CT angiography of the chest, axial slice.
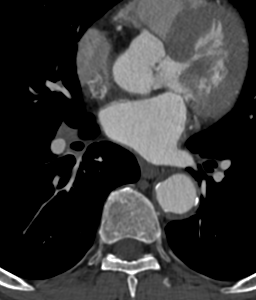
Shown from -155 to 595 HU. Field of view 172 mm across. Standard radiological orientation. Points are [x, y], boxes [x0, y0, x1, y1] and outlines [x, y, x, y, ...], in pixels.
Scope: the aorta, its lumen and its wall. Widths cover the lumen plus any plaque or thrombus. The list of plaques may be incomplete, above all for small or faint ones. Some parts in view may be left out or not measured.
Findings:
Descending aorta outline [168, 171, 178, 171, 185, 174, 196, 189, 198, 203, 194, 209, 185, 216, 172, 217, 166, 215, 154, 199, 154, 183, 161, 174]: mildly dilated, measuring 33 by 29 mm. Lumen: outline [176, 174, 181, 174, 189, 178, 195, 189, 196, 196, 193, 205, 181, 213, 164, 209, 157, 199, 156, 192, 161, 182]. Non-calcified plaque or thrombus: outline [168, 171, 179, 172, 163, 181, 156, 181, 161, 174], on the right anterior side; outline [192, 206, 194, 209, 185, 216, 172, 217, 169, 215, 170, 212, 181, 214], along the posterior wall. Wall calcification: [157, 186], along the right anterior wall; [196, 200], along the left wall.
Impression:
Mild dilatation of the descending aorta. Calcified and non-calcified wall material.